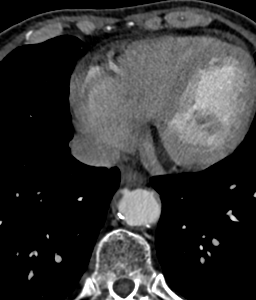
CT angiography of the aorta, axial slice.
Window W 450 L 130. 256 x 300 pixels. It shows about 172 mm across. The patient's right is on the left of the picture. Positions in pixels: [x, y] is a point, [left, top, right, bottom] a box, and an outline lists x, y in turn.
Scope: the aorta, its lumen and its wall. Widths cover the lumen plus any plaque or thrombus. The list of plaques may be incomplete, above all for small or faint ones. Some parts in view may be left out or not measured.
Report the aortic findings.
[{"segment": "aorta", "location": "[117, 186, 159, 227]", "finding": "not aneurysmal, dissected or narrowed", "size": "measuring 30 by 28 mm", "lumen": "outline [124, 189, 130, 192, 137, 189, 147, 191, 159, 206, 159, 213, 156, 219, 151, 222, 148, 221, 145, 224, 128, 224, 125, 220, 126, 217, 119, 209, 119, 204, 124, 196, 122, 192]", "non-calcified wall material": "[133, 188], on the anterior side", "calcified plaque": "[120, 216], on the right posterior side"}]